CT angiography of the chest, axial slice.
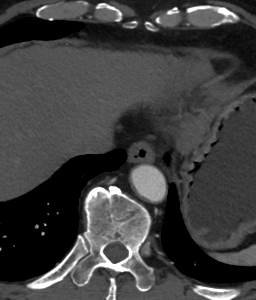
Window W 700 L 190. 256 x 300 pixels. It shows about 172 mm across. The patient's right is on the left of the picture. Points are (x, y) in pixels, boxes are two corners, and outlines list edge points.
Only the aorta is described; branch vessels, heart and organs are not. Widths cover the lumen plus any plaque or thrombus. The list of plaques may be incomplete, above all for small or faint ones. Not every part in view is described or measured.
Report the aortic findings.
Descending thoracic aorta: (129, 165)-(166, 201)
- finding: not aneurysmal, dissected or narrowed
- size: short axis about 22 mm (oblique cut)
- lumen: near 280 HU